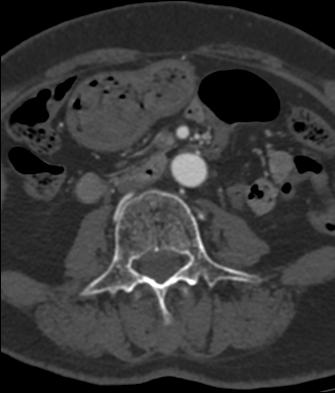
CT angiogram of the abdomen, axial slice.
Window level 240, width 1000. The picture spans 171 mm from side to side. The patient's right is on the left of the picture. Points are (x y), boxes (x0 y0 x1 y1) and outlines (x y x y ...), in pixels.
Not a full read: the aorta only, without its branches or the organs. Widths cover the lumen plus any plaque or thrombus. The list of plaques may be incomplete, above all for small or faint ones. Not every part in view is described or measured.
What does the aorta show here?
Abdominal aorta (172 155 205 185): no aneurysm, dissection or stenosis, measuring 18 by 16 mm.